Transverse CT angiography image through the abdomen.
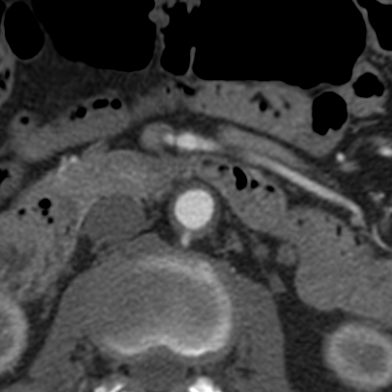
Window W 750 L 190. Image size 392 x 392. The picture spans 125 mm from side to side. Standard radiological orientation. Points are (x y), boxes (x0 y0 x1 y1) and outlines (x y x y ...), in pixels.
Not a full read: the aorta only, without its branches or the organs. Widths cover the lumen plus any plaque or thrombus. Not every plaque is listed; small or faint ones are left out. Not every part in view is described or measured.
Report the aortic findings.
Abdominal aorta outline (182 188 201 188 212 197 214 218 206 229 184 231 173 222 171 199): no aneurysm, dissection or stenosis, 15 x 14 mm. Patent lumen: outline (189 190 201 190 212 199 210 218 195 229 183 225 176 214 178 199), about 370 HU.